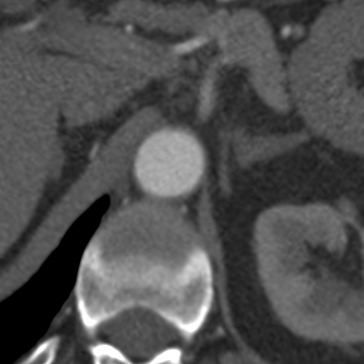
Transverse CT angiogram image through the aorta.
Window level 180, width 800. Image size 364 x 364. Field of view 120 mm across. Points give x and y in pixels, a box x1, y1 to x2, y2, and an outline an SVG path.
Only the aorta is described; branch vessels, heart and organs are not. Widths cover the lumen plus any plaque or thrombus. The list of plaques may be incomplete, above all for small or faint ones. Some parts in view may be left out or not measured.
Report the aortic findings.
Aorta: x1=137 y1=131 x2=203 y2=196
- finding: not aneurysmal, dissected or narrowed
- size: about 22 mm across